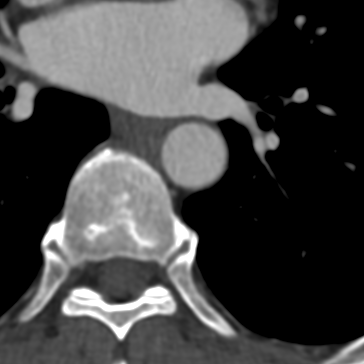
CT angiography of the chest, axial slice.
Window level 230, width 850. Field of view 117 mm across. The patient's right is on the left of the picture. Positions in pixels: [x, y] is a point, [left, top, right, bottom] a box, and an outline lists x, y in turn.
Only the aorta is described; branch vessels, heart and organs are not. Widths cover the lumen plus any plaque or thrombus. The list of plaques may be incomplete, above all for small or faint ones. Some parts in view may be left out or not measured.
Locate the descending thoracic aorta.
[162, 125, 225, 186].
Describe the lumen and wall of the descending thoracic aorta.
Contrast-filled lumen: about 320 HU.
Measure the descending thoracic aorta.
21 x 20 mm.
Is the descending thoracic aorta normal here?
Unremarkable.